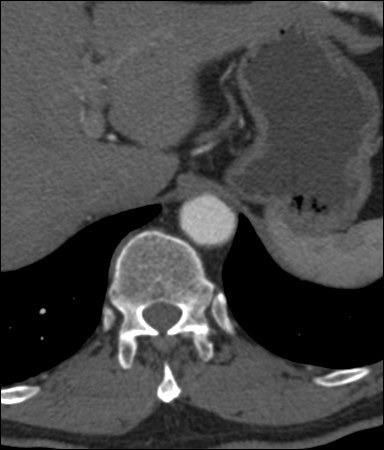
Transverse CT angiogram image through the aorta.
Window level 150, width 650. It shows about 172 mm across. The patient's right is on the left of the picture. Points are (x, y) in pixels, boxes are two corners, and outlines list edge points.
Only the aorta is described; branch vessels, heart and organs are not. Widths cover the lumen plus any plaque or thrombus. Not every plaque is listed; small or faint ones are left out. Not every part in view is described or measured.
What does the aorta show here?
Aorta (182, 195)-(233, 243): single lumen, without aneurysm or stenosis, about 22 mm across. Lumen: about 270 HU.